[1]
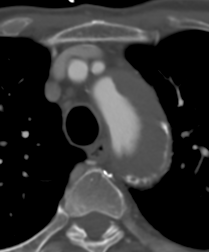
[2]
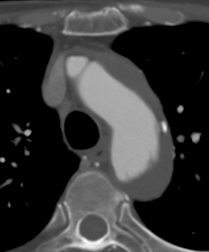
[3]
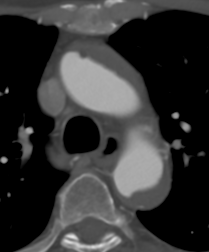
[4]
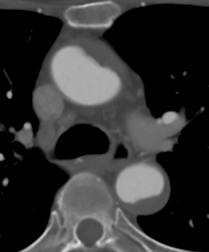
Consecutive axial CT angiography images running from head to feet.
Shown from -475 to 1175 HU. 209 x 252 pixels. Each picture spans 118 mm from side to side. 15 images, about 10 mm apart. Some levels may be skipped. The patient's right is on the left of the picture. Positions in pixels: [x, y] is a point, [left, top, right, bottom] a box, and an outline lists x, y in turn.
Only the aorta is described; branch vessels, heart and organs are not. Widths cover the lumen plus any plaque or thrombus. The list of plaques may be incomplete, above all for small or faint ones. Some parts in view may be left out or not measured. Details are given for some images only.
Image 4. Ascending aorta [51, 40, 120, 104]: non-enhancing thickening of the wall, about 38 mm across. Contrast-filled lumen: [80, 78], 80% of the cross-section. Wall thickening: [101, 53], on the left anterior side. Descending aorta [112, 157, 167, 215]: non-enhancing thickening of the wall, diameter about 32 mm. Contrast-filled lumen: [138, 182], 60% of the cross-section. Wall thickening: [145, 206], nearly circumferential.
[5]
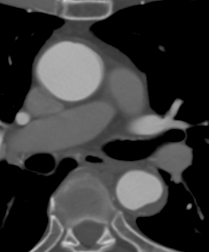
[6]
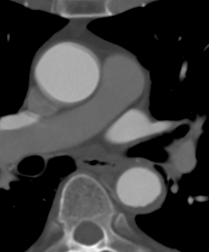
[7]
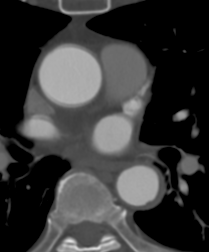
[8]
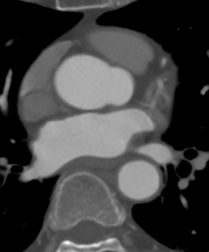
Image 6. Ascending aorta [35, 42, 99, 103]: slightly wide (borderline), with no dissection or stenosis, 36 x 35 mm. Descending aorta [116, 167, 165, 212]: non-enhancing thickening of the wall, about 27 mm across. Wall thickening: [154, 204], along the left posterior wall.
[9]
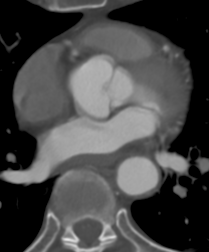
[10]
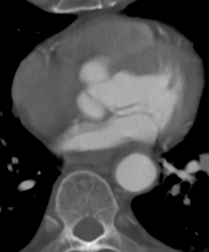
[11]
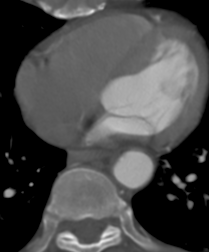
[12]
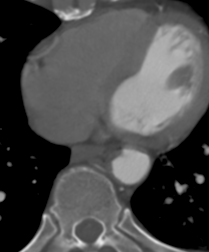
Image 12. Descending aorta [108, 148, 149, 184]: single lumen, without aneurysm or stenosis, measuring 24 by 21 mm. Non-calcified wall material: [116, 153], along the right anterior wall.
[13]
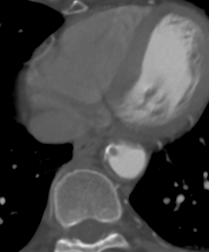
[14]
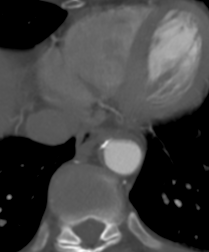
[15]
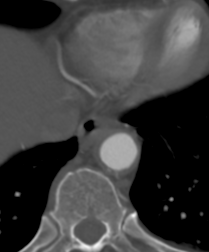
Image 13. Descending aorta [102, 137, 145, 179]: not aneurysmal, dissected or narrowed, 26 x 24 mm. Contrast-filled lumen: [128, 162]. Non-calcified wall material: [108, 169], along the right posterior wall; [131, 140], along the anterior wall.
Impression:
Non-enhancing wall thickening of the ascending aorta, aortic arch and descending aorta, seen from images 1 to 7. Borderline calibre of the ascending aorta, seen from images 5 to 7. Calcified and non-calcified wall material.